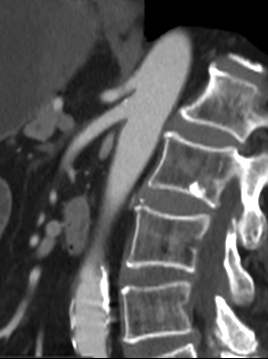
Sagittal CT angiogram reformat of the abdominal aorta.
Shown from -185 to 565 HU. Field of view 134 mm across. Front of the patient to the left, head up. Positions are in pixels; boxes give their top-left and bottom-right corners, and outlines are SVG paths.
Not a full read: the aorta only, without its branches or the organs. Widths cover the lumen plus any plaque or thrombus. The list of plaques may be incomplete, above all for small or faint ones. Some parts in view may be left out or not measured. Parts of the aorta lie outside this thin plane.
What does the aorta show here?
Aorta from the descending thoracic part to the abdominal part outline M173 32L183 34L188 40L189 62L184 80L145 165L118 206L108 208L109 175L120 132L127 120L126 116L139 69L155 45L167 34Z: not aneurysmal, dissected or narrowed, up to about 22 mm wide on this picture.
Abdominal aorta x1=68 y1=259 x2=110 y2=348: single lumen, without aneurysm or stenosis, greatest width here about 20 mm. Lumen: (x=89, y=318). Wall calcification: (x=74, y=344); (x=103, y=283); (x=107, y=321).